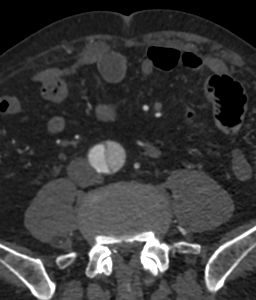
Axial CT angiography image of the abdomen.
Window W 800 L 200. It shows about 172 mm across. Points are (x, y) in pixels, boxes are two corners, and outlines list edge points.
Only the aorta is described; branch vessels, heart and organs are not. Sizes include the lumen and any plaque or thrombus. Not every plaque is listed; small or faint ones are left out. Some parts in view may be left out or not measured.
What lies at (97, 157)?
True lumen of the abdominal aorta.
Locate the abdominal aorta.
Outline (107, 142) (113, 142) (123, 150) (123, 162) (114, 171) (98, 172) (89, 161) (89, 153) (94, 146).
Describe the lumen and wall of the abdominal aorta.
True lumen: outline (108, 142) (110, 142) (111, 145) (113, 167) (109, 165) (109, 172) (101, 172) (100, 168) (95, 168) (91, 165) (89, 153) (94, 146) (99, 144) (102, 144) (106, 150) (108, 148), on the right side. False lumen: outline (111, 142) (117, 144) (123, 150) (123, 162) (116, 170), on the left side, near 240 HU. Calcified plaque: (98, 169), on the right posterior side.
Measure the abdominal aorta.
24 x 21 mm.
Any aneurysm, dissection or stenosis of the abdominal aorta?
Dissection, with two lumens.